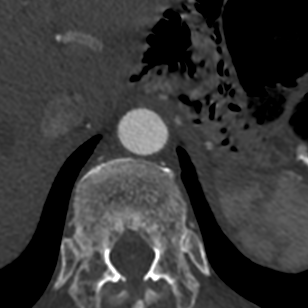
Transverse CT angiography image through the aorta.
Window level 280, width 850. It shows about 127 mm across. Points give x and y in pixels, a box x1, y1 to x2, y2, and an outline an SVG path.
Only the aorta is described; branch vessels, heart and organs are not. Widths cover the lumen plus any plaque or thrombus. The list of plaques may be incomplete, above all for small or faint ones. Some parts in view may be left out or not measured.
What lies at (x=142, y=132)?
Lumen of the aorta.
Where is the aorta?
x1=120 y1=110 x2=166 y2=153.
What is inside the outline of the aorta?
Lumen: about 400 HU.
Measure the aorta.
Measuring 20 by 18 mm.
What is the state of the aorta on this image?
Not aneurysmal, dissected or narrowed.